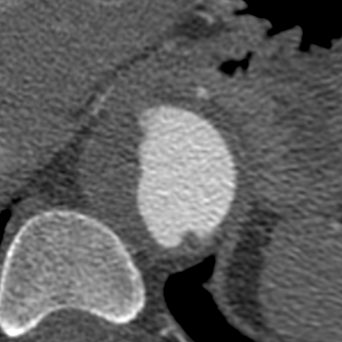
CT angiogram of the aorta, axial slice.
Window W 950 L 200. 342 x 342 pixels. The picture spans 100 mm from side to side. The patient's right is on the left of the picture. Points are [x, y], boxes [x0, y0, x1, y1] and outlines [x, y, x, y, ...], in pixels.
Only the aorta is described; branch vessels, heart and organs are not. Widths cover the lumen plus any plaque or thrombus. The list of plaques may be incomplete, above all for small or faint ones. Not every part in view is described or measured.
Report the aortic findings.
Aorta [91, 104, 234, 246]: aneurysmal, about 42 mm across. Contrast-filled lumen: outline [160, 107, 190, 111, 206, 120, 223, 139, 234, 171, 232, 199, 223, 218, 204, 234, 185, 230, 174, 246, 165, 246, 153, 236, 139, 209, 139, 180, 143, 177, 140, 152, 148, 137, 146, 112, 158, 111], on the left side. Non-calcified wall material: outline [139, 107, 146, 109, 146, 117, 140, 123, 147, 133, 138, 153, 141, 177, 133, 185, 138, 192, 140, 217, 145, 220, 152, 241, 135, 239, 119, 230, 102, 213, 91, 186, 91, 157, 102, 132, 118, 116], along the right wall, near 50 HU.